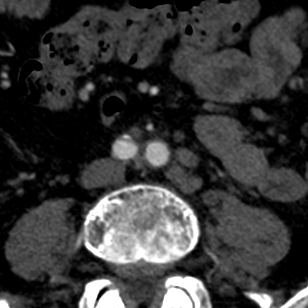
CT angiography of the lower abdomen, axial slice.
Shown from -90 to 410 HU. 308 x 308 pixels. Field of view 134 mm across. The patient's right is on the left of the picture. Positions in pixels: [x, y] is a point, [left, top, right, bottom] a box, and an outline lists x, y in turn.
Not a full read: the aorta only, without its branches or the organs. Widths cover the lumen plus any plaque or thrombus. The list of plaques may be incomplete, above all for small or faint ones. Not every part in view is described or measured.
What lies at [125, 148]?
Patent lumen of the right iliac artery.
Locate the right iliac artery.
Outline [125, 134, 130, 134, 137, 146, 137, 153, 132, 158, 118, 158, 113, 153, 113, 144].
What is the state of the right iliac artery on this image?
Not aneurysmal, dissected or narrowed.
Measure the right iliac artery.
Short axis about 9 mm (oblique cut).
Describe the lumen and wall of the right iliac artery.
Patent lumen: about 250 HU.
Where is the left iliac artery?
Outline [150, 142, 161, 142, 168, 150, 168, 159, 163, 164, 152, 164, 146, 158, 146, 148].
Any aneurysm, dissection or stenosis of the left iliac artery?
Not aneurysmal, dissected or narrowed.
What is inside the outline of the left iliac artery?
Patent lumen: near 250 HU.
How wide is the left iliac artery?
Measuring 11 by 10 mm.